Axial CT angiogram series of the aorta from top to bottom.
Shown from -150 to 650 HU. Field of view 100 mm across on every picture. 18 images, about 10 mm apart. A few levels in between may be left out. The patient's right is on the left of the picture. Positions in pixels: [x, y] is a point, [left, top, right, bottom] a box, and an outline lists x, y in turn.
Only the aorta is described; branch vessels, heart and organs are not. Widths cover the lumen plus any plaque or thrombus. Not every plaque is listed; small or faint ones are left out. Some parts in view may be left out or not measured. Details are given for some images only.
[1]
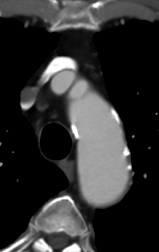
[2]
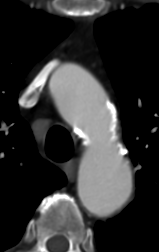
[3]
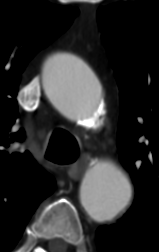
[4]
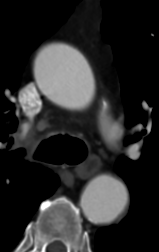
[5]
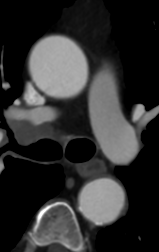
Image 3. Ascending aorta [42, 53, 103, 127]: single lumen, without dissection or stenosis; this cut does not show the true width, short axis about 32 mm (oblique cut). Calcified plaque: [86, 122], on the left posterior side. Descending aorta [81, 162, 130, 220]: mildly dilated, diameter about 34 mm.
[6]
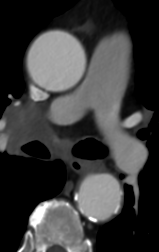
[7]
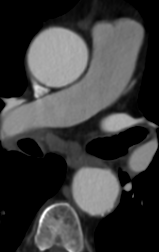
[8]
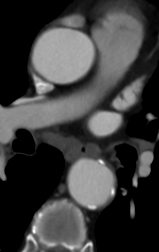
Image 7. Proximal ascending aorta [29, 28, 87, 86]: slightly wide (borderline), with no dissection or stenosis, 38 x 36 mm. Descending aorta [73, 168, 118, 214]: no aneurysm, dissection or stenosis, about 30 mm across.
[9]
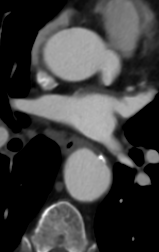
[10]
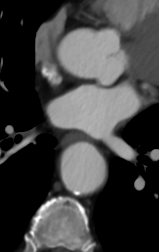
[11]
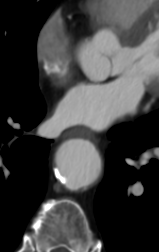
Image 11. Descending aorta [53, 139, 100, 188]: wider than usual, 32 x 30 mm. Calcified plaque: [57, 174], along the right posterior wall.
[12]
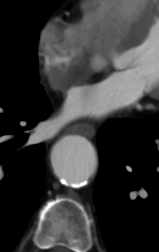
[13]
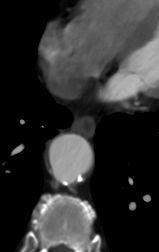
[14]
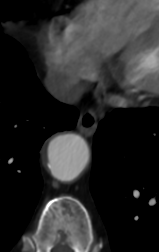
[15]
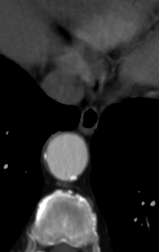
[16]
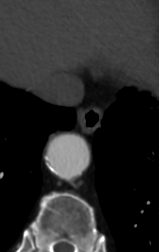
Image 14. Descending aorta [42, 134, 88, 180]: not aneurysmal, dissected or narrowed, diameter about 30 mm. Non-calcified wall material: [45, 154], on the right side; [82, 173], on the left posterior side.
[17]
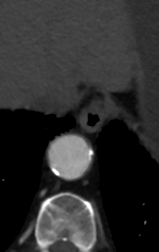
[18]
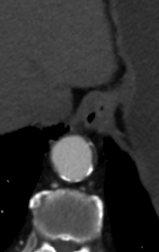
Image 17. Aorta [49, 136, 91, 178]: not aneurysmal, dissected or narrowed, 28 x 27 mm. Calcified plaque: [56, 172], along the right posterior wall.
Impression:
Mild dilatation of the descending aorta, seen from images 3 to 13. Borderline calibre of the ascending aorta, seen from images 5 to 7. No dissection or stenosis on these images. Atherosclerosis, with calcified and non-calcified wall material.